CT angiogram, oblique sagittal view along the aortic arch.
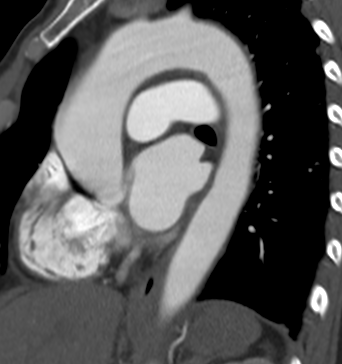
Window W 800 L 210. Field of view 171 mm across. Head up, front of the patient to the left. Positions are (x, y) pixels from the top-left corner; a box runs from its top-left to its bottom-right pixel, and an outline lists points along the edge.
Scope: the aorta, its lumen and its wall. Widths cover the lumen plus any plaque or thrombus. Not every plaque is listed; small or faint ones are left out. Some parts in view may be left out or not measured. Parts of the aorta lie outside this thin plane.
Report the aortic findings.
Aorta from the ascending part to the descending thoracic part outline (185, 9) (192, 21) (216, 26) (250, 56) (257, 133) (247, 189) (224, 241) (186, 302) (165, 316) (162, 294) (171, 260) (226, 149) (223, 96) (204, 72) (189, 67) (141, 82) (122, 116) (122, 173) (116, 182) (83, 182) (74, 175) (59, 152) (54, 126) (66, 96) (116, 30): not aneurysmal, dissected or narrowed, up to about 33 mm wide on this picture.